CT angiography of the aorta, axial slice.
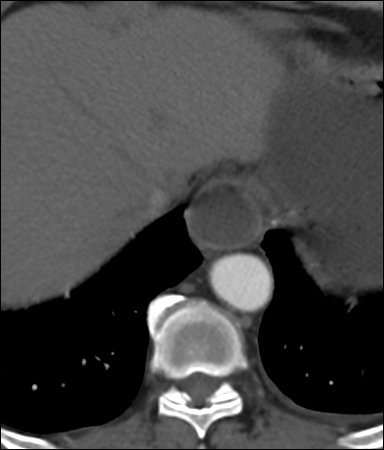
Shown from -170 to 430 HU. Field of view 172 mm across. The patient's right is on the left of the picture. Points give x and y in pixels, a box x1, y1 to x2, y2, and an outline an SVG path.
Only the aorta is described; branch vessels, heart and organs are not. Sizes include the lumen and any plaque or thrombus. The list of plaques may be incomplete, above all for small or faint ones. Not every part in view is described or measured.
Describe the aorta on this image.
Aorta: x1=212 y1=255 x2=269 y2=309
- finding: no aneurysm, dissection or stenosis
- size: measuring 28 by 23 mm